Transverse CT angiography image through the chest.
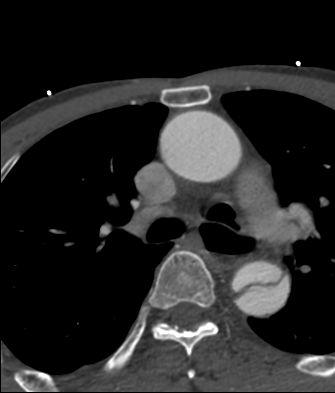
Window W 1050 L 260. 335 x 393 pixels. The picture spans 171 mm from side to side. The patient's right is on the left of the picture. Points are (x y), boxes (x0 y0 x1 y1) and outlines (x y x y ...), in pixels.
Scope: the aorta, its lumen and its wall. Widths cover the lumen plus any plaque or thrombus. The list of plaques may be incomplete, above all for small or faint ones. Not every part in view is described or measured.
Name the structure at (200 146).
Lumen of the ascending aorta.
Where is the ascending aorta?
(160 110 240 181).
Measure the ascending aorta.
Short axis about 36 mm (oblique cut).
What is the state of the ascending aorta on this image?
Borderline in width, below aneurysm size; no dissection or stenosis.
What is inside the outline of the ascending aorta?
Lumen: near 430 HU.
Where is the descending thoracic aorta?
(232 261 289 315).
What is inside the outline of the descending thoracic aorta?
True lumen: outline (257 261 276 265 282 271 278 281 249 283 241 289 233 290 232 280 236 272 247 263), along the anterior wall. False lumen: outline (284 275 289 280 289 290 283 304 275 311 263 315 253 315 244 312 236 304 236 299 251 286 261 284 275 286), on the posterior side, near 420 HU.
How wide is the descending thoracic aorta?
29 x 28 mm.
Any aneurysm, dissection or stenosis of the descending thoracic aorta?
Dissection, with two lumens.
The ascending aorta is spared here and on the rest of the scan: Stanford type B.